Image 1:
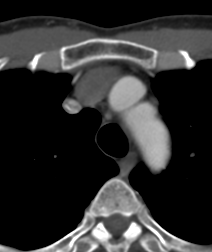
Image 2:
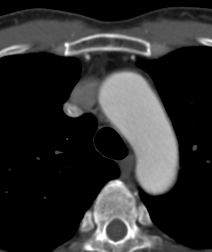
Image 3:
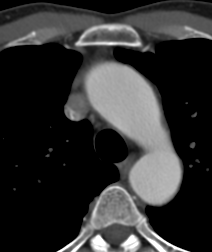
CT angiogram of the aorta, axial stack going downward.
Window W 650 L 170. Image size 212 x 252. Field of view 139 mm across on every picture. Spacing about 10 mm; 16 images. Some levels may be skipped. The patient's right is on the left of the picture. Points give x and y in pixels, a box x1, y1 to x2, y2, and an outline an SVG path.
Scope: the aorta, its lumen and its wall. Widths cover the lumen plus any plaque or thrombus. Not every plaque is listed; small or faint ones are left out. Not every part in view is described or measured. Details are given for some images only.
Image 3. Aortic arch outline M104 62L125 65L137 72L149 85L156 98L160 123L178 158L181 170L178 188L174 195L163 203L146 202L130 184L129 172L145 153L144 148L113 126L88 99L85 85L87 72L96 64Z: partly aneurysmal, cut lengthwise, about 36 mm wide.
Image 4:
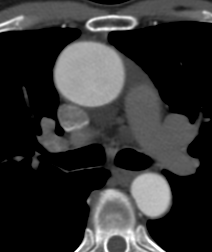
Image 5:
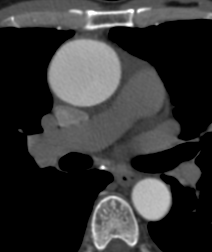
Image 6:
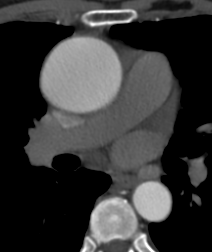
Image 5. Ascending aorta x1=49 y1=39 x2=120 y2=106: aneurysmal dilatation, diameter about 46 mm. Descending aorta x1=132 y1=178 x2=170 y2=220: single lumen, without aneurysm or stenosis, diameter about 27 mm.
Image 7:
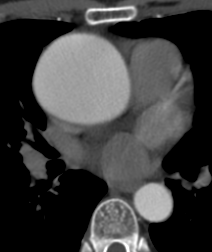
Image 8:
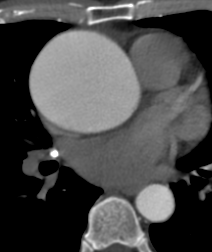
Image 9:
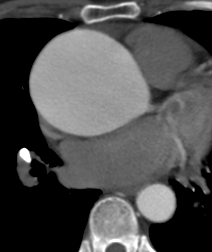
Image 8. Ascending aorta x1=30 y1=32 x2=138 y2=131: aneurysmal, measuring 72 by 64 mm. Descending aorta x1=136 y1=184 x2=174 y2=221: not aneurysmal, dissected or narrowed, 26 x 25 mm.
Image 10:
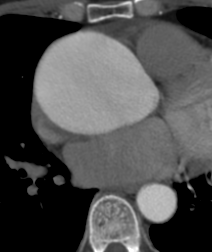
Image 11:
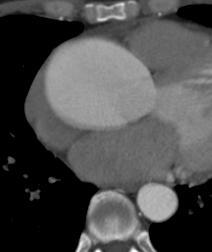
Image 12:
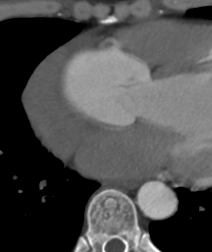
Image 10. Proximal ascending aorta x1=34 y1=31 x2=157 y2=134: aneurysmal dilatation, short axis about 66 mm (oblique cut). Descending aorta x1=137 y1=183 x2=176 y2=222: no aneurysm, dissection or stenosis, measuring 27 by 25 mm.
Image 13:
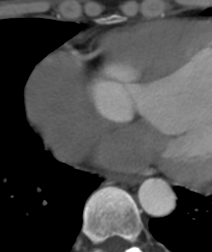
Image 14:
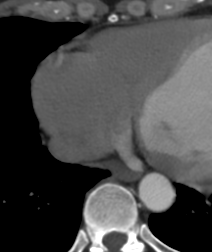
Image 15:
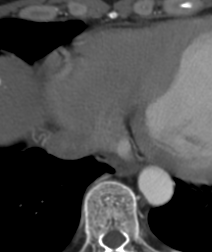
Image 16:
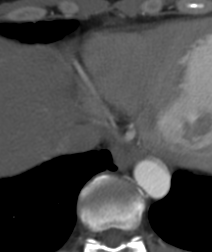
Image 16. Descending aorta x1=134 y1=156 x2=169 y2=197: no aneurysm, dissection or stenosis, 28 x 23 mm.
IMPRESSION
Aneurysm of the ascending aorta and aortic arch, seen from images 3 to 10, widest on image 9 (short axis about 68 mm).